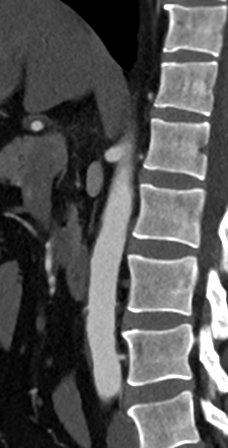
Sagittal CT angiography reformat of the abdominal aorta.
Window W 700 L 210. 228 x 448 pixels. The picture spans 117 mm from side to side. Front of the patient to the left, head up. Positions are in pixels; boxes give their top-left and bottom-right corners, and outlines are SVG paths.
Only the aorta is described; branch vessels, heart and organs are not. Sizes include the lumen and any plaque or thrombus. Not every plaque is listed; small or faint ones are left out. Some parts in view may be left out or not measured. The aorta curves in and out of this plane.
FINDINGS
Abdominal aorta outline M121 143L131 144L130 214L117 267L113 306V336L115 352L119 356L121 391L112 396H101L86 349L90 343L87 335L88 292L92 255L120 163L112 160V149Z: single lumen, without aneurysm or stenosis, only partly in this plane.
Conclusion:
No aneurysm, dissection or stenosis here.